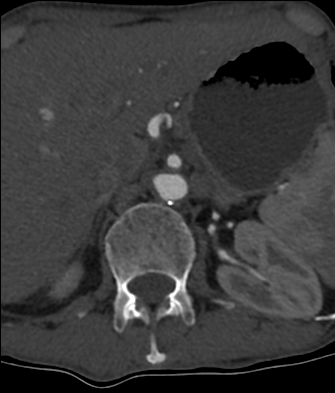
CT angiogram of the aorta, axial slice.
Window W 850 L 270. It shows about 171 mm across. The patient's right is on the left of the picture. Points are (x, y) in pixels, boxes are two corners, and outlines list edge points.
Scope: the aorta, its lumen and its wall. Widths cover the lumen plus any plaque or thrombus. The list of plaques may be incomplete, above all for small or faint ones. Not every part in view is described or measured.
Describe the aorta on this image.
Aorta (155, 174)-(186, 201): single lumen, without aneurysm or stenosis, 17 x 14 mm. Patent lumen: about 370 HU.